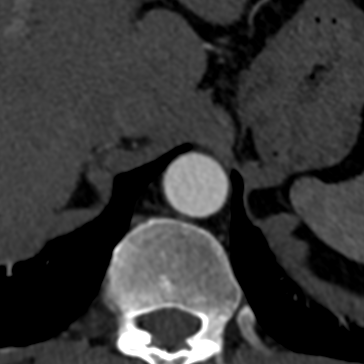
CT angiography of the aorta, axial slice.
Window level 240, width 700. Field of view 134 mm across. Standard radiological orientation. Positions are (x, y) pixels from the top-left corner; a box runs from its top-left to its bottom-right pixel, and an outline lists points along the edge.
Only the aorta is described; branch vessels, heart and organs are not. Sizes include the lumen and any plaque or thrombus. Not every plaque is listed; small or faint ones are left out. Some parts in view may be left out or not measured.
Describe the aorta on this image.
Aorta outline (184, 155) (208, 157) (221, 168) (227, 179) (225, 197) (210, 214) (190, 216) (175, 208) (166, 195) (166, 173) (173, 162): single lumen, without aneurysm or stenosis, measuring 24 by 23 mm. Lumen: near 340 HU.